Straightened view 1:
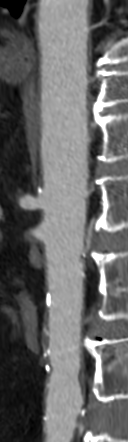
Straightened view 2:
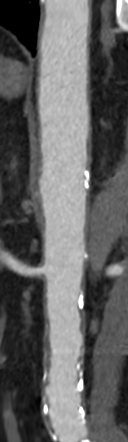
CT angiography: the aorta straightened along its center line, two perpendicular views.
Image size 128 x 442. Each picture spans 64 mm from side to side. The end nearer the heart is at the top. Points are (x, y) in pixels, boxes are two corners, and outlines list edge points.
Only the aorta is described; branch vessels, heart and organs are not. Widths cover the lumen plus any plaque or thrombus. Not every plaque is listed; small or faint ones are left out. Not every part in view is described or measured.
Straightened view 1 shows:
Aorta from the descending thoracic part to the abdominal part (36, 0)-(91, 441): no aneurysm, dissection or stenosis, up to about 24 mm wide on this picture. Non-calcified plaque or thrombus: (87, 92); (88, 11). Wall calcification: (40, 190); (47, 367); (48, 299); (48, 351).
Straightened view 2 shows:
Aorta from the descending thoracic part to the abdominal part (36, 0)-(91, 441): single lumen, without aneurysm or stenosis, greatest width here about 26 mm. Non-calcified plaque or thrombus: (40, 156); (42, 15). Wall calcification: (80, 385); (81, 303); (86, 185).
Summary:
No aneurysm, dissection or stenosis here. Atherosclerosis, with calcified and non-calcified wall material.